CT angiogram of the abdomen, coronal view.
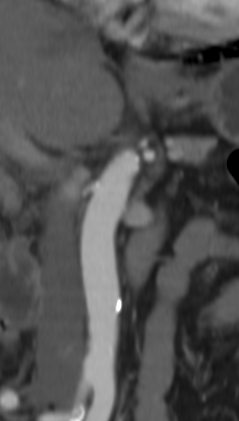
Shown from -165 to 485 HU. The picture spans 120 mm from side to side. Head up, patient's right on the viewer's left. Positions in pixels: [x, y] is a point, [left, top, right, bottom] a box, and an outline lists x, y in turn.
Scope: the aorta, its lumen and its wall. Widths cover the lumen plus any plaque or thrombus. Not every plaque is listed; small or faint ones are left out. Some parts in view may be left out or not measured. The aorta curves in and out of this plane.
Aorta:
Abdominal aorta outline [126, 151, 138, 157, 138, 167, 130, 176, 123, 207, 112, 232, 119, 304, 111, 366, 114, 389, 112, 393, 95, 393, 92, 388, 81, 387, 84, 361, 92, 337, 81, 254, 83, 226, 94, 196, 93, 184]: no aneurysm, dissection or stenosis, only partly in this plane. Calcified plaque: [118, 305].
IMPRESSION
No aneurysm, dissection or stenosis here. Atherosclerosis, with calcified plaque.